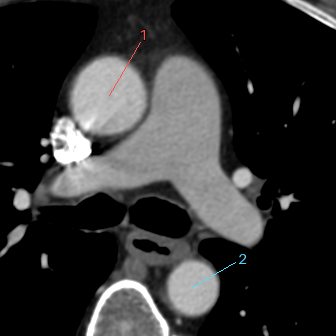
CT angiogram of the chest, axial slice.
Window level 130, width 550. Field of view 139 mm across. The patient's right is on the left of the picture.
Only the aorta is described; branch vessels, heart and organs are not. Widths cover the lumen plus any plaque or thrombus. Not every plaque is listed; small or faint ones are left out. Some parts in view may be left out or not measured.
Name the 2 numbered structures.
1. Patent lumen of the ascending aorta.
2. Patent lumen of the descending aorta.
No aneurysm, dissection or stenosis here.